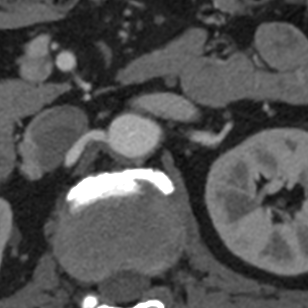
Transverse CT angiography image through the abdomen.
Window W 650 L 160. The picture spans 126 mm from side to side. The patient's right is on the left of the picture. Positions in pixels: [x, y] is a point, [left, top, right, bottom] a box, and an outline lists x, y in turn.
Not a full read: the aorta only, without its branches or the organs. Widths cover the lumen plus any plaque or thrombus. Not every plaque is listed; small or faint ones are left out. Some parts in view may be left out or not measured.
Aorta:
Abdominal aorta outline [125, 114, 148, 119, 157, 128, 155, 144, 140, 154, 132, 164, 120, 164, 105, 150, 105, 136, 112, 122]: not aneurysmal, dissected or narrowed, measuring 23 by 19 mm. Non-calcified plaque or thrombus: outline [106, 142, 118, 153, 135, 157, 135, 161, 132, 164, 120, 164, 105, 150], on the right posterior side, near 60 HU.
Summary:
No aneurysm, dissection or stenosis here. Atherosclerosis, with non-calcified plaque or thrombus.